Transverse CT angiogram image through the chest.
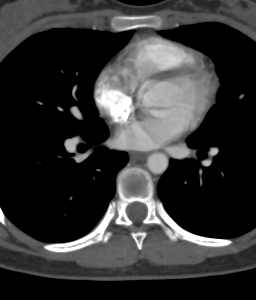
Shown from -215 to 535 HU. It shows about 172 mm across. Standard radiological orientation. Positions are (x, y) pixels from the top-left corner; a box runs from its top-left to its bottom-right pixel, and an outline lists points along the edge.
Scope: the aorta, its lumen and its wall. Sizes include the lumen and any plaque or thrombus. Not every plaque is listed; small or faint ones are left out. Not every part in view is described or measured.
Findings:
Descending thoracic aorta outline (153, 154) (162, 154) (166, 158) (166, 165) (159, 172) (154, 172) (148, 165) (148, 159): not aneurysmal, dissected or narrowed, diameter about 13 mm.
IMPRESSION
No aneurysm, dissection or stenosis here.